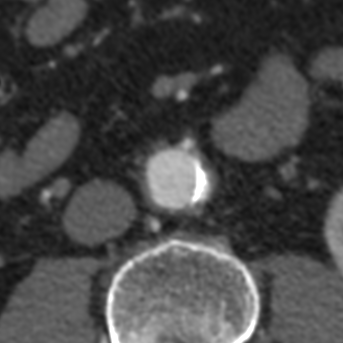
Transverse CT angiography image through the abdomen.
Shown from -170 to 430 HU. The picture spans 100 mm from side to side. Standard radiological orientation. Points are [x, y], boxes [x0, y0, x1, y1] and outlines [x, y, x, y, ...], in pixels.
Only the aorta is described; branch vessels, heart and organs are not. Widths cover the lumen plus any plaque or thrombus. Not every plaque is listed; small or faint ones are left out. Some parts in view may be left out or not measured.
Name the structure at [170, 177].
Lumen of the abdominal aorta.
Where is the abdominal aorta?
[146, 147, 210, 208].
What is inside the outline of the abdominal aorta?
Lumen: outline [177, 147, 189, 150, 195, 186, 182, 208, 169, 208, 151, 197, 146, 164, 158, 152], near 250 HU. Wall calcification: [200, 182], along the left wall.
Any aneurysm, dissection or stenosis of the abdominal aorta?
Not aneurysmal, dissected or narrowed.
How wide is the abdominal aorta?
Diameter about 19 mm.